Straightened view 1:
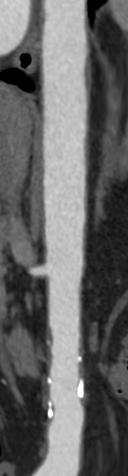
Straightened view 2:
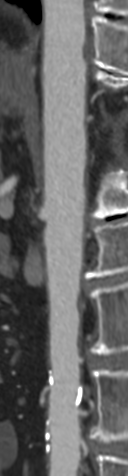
CT angiography: the aorta straightened along its center line, two perpendicular views.
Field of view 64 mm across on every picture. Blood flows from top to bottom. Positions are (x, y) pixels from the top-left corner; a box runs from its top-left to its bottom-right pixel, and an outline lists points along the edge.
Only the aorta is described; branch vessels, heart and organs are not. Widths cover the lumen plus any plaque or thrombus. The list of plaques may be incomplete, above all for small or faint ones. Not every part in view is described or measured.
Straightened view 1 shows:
Aorta from the descending thoracic part to the abdominal part: outline (46, 0) (84, 0) (84, 214) (76, 341) (77, 356) (81, 359) (77, 365) (77, 378) (82, 385) (83, 399) (79, 402) (82, 422) (75, 475) (34, 475) (49, 453) (48, 409) (52, 403) (47, 384) (54, 356) (50, 278) (44, 271) (48, 260) (44, 198) (43, 37)
- finding: no aneurysm, dissection or stenosis
- size: greatest width here about 20 mm
- calcified plaque: (50, 413); (79, 358); (80, 391)
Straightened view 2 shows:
Aorta from the descending thoracic part to the abdominal part: outline (45, 0) (81, 0) (83, 9) (84, 197) (75, 299) (78, 314) (77, 384) (81, 388) (82, 400) (78, 410) (80, 453) (77, 475) (50, 475) (50, 461) (45, 457) (45, 431) (50, 424) (51, 406) (48, 376) (53, 367) (45, 240) (48, 225) (40, 215) (46, 201)
- finding: not aneurysmal, dissected or narrowed
- size: greatest width here about 20 mm
- calcified plaque: (47, 436); (51, 380); (79, 397)
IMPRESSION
No aneurysm, dissection or stenosis here. Calcified plaque.